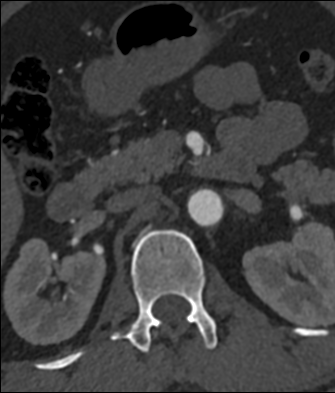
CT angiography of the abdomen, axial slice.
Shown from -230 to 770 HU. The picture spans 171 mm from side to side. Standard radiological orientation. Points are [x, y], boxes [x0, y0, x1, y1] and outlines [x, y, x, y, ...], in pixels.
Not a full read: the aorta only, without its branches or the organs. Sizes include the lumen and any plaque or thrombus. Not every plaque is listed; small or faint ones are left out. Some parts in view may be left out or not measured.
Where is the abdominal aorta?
Outline [199, 190, 211, 190, 220, 199, 222, 215, 213, 224, 199, 224, 189, 213, 190, 197].
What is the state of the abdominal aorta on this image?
Not aneurysmal, dissected or narrowed.
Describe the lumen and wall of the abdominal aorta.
Patent lumen: about 430 HU.
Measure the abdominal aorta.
19 x 17 mm.